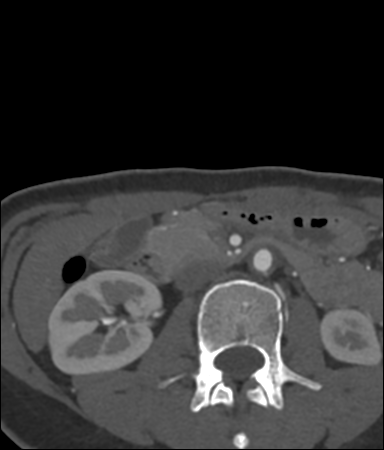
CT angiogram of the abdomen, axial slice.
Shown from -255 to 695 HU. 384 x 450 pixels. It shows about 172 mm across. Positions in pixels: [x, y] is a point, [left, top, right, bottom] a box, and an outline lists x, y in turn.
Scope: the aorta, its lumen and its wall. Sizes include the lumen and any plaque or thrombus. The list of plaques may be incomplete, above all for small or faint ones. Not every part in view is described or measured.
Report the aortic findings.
[{"segment": "abdominal aorta", "location": "outline [257, 249, 269, 249, 275, 255, 275, 267, 269, 273, 256, 273, 251, 268, 251, 255]", "finding": "wall thickened by plaque or thrombus, with at most mild narrowing of the lumen", "size": "12 x 11 mm", "contrast-filled lumen": "outline [262, 250, 268, 251, 270, 255, 270, 263, 265, 270, 254, 265, 255, 255], 55% of the cross-section"}]